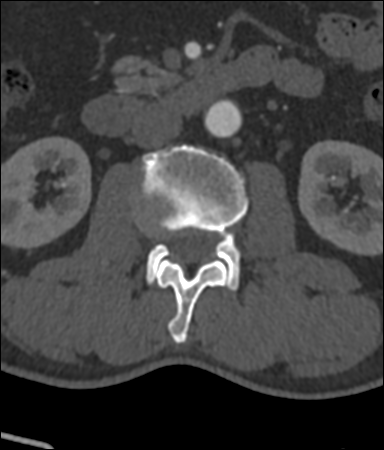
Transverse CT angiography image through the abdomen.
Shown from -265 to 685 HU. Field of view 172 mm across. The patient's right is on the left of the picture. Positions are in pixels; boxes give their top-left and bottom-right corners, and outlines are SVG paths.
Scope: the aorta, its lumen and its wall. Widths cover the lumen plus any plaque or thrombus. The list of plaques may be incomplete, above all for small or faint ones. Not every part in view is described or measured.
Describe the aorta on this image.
Abdominal aorta: x1=207 y1=102 x2=239 y2=135
- finding: single lumen, without aneurysm or stenosis
- size: about 15 mm across